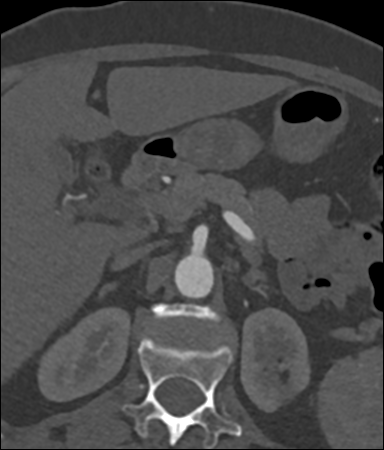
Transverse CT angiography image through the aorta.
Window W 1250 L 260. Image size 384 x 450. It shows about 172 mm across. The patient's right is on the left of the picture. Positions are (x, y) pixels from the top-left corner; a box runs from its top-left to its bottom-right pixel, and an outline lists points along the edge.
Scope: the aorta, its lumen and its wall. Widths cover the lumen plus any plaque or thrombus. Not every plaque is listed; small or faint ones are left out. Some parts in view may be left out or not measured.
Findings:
Aorta (176, 254)-(212, 296): not aneurysmal, dissected or narrowed, 19 x 16 mm. Lumen: near 430 HU.
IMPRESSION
No aneurysm, dissection or stenosis here.